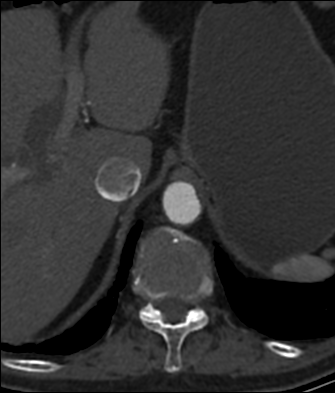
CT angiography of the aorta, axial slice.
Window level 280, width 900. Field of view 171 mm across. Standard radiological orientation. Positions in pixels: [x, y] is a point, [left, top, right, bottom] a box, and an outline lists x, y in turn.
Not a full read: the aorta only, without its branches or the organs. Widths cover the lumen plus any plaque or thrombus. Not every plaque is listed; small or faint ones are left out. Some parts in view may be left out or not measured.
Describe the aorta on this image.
Aorta: [164, 183, 202, 222]
- finding: no aneurysm, dissection or stenosis
- size: 20 x 19 mm